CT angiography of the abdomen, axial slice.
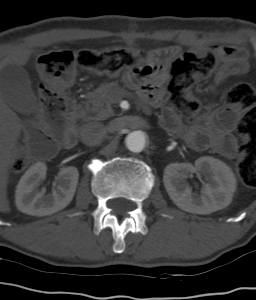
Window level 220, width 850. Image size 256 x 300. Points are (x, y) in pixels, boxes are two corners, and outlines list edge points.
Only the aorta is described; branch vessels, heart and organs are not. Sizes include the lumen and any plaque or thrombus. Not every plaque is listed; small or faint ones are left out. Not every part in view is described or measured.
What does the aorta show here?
[{"segment": "abdominal aorta", "location": "(126, 131)-(147, 151)", "finding": "not aneurysmal, dissected or narrowed"}]